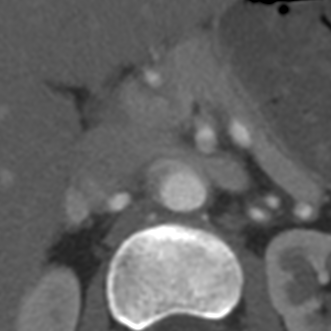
CT angiography of the abdomen, axial slice.
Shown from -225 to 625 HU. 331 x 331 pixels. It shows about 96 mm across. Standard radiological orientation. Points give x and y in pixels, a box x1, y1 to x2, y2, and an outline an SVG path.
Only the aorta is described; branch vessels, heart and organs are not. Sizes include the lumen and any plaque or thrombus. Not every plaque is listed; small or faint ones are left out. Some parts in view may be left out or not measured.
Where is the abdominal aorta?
Outline M161 160L189 167L201 180L205 198L197 208L172 210L149 191V174Z.
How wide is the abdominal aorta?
Short axis about 13 mm (oblique cut).
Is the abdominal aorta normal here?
No aneurysm, dissection or stenosis.
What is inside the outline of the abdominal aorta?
Patent lumen: (x=183, y=183), near 330 HU.